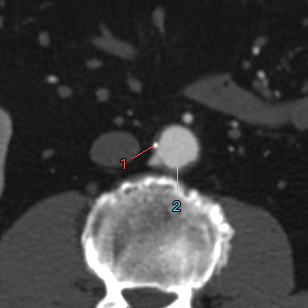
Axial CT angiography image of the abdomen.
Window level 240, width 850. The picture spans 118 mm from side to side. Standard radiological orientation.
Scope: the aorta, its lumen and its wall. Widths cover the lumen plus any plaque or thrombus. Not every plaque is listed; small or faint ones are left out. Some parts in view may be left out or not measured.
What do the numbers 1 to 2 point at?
1. Calcified plaque in the abdominal aorta.
2. Contrast-filled lumen of the abdominal aorta.
No aneurysm, dissection or stenosis here. Atherosclerosis, with aortic wall calcification.